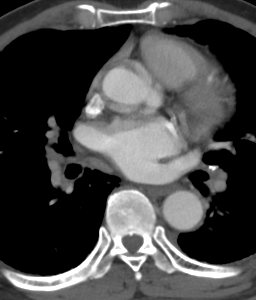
Axial CT angiogram image of the chest.
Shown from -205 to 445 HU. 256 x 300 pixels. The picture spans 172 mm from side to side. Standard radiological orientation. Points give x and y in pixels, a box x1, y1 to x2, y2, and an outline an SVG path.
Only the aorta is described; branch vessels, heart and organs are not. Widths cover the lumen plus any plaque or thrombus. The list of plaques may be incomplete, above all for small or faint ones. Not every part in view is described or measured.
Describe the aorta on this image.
Proximal ascending aorta outline M117 67H123L134 74H143L147 76L150 79V86L159 94L160 103L154 109H150L144 101H141L137 104H133L127 111H123L120 104L108 97L103 90L105 76L112 69Z: no aneurysm, dissection or stenosis, short axis about 25 mm (oblique cut).
Descending thoracic aorta outline M177 192L191 193L200 203V218L191 227L178 228L172 225L164 214L166 200Z: not aneurysmal, dissected or narrowed, about 25 mm across.